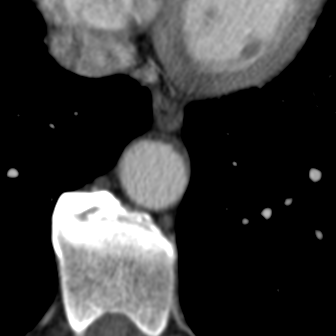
Axial CT angiogram image of the chest.
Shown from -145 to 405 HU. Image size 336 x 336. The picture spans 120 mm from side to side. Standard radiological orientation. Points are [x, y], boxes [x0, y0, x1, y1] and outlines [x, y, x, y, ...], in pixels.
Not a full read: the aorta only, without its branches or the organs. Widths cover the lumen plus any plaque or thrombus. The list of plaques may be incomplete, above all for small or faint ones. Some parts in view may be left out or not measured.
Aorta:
Descending aorta [122, 131, 188, 207]: single lumen, without aneurysm or stenosis, measuring 28 by 24 mm. Lumen: near 220 HU. Non-calcified plaque or thrombus: outline [150, 131, 166, 131, 176, 136, 187, 150, 188, 161, 184, 163, 170, 145, 139, 139], along the left anterior wall, about 0 HU.
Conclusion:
No aneurysm, dissection or stenosis here. Atherosclerosis, with non-calcified plaque or thrombus.